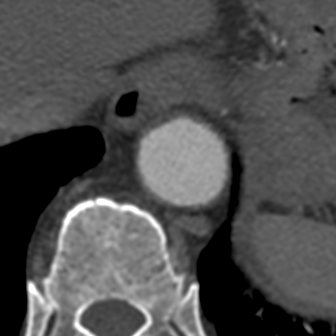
Transverse CT angiogram image through the aorta.
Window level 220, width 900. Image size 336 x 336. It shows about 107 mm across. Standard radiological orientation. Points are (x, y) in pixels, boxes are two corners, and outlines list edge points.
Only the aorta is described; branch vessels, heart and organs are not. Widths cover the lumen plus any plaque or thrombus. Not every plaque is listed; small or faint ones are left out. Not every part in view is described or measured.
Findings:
Aorta (138, 117)-(227, 206): no aneurysm, dissection or stenosis, 30 x 28 mm. Lumen: near 330 HU.
Summary:
No aneurysm, dissection or stenosis here.